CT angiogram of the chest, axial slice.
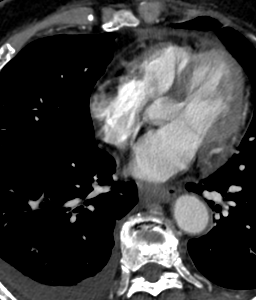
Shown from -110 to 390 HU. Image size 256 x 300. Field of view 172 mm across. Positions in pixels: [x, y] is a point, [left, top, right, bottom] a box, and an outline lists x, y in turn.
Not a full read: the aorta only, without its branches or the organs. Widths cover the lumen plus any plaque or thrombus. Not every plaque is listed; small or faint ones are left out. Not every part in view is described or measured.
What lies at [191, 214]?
Contrast-filled lumen of the descending aorta.
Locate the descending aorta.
[172, 196, 211, 235].
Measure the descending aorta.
Short axis about 24 mm (oblique cut).
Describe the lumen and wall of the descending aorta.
Contrast-filled lumen: [191, 214], about 240 HU. Non-calcified wall material: outline [204, 203, 210, 207, 211, 222, 209, 228, 205, 232, 197, 235, 187, 235, 181, 232, 180, 229, 195, 233, 201, 231, 205, 227, 208, 221, 208, 213], along the left posterior wall, about 70 HU.
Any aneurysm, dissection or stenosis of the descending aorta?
Not aneurysmal, dissected or narrowed.